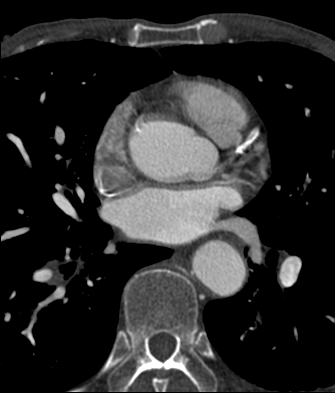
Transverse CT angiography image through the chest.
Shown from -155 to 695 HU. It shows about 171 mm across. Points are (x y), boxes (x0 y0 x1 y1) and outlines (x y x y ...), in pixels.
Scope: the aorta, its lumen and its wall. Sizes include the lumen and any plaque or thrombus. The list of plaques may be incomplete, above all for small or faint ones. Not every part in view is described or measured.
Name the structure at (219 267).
Patent lumen of the descending aorta.
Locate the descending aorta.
Outline (208 241 225 242 237 251 244 263 243 282 231 294 212 296 203 290 190 274 195 253).
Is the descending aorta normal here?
Single lumen, without aneurysm or stenosis.
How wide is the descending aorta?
29 x 27 mm.
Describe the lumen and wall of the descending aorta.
Patent lumen: near 410 HU.